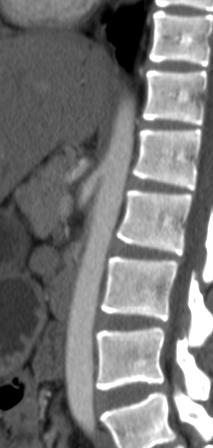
CT angiography of the abdomen, sagittal view.
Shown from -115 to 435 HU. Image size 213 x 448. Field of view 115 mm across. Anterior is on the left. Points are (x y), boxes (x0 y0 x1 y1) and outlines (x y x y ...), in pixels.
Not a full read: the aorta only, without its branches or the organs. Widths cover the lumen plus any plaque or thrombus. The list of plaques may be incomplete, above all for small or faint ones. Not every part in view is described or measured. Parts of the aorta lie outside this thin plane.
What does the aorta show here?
Aorta from the diaphragm to the abdominal part outline (123 101 131 101 134 111 131 158 119 213 106 250 91 332 93 420 77 421 68 399 65 357 70 303 85 252 89 214 97 188 96 184 87 184 86 181 105 157): normal, up to about 16 mm wide on this picture.